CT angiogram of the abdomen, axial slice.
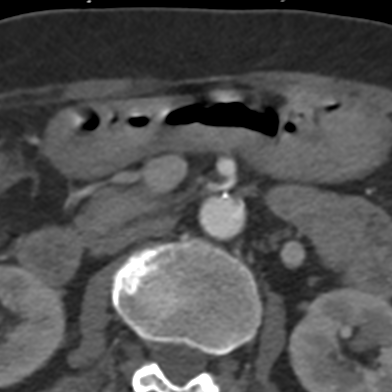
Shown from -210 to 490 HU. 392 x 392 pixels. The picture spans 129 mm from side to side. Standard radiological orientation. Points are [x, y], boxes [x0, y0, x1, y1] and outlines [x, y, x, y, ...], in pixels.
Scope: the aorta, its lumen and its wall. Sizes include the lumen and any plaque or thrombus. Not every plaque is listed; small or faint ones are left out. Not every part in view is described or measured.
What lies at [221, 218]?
Lumen of the abdominal aorta.
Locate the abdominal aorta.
Outline [219, 196, 229, 196, 244, 209, 242, 225, 231, 236, 213, 236, 200, 221, 202, 207].
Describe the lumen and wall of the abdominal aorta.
Lumen: about 260 HU. Calcified plaque: [225, 196], along the anterior wall.
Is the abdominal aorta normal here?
Not aneurysmal, dissected or narrowed.
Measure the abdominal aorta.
Diameter about 14 mm.